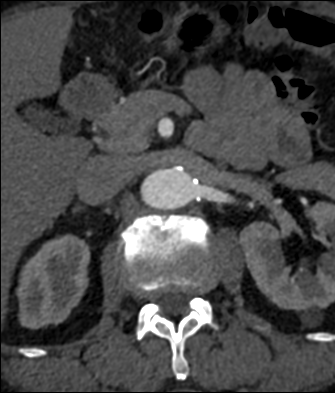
CT angiography of the abdomen, axial slice.
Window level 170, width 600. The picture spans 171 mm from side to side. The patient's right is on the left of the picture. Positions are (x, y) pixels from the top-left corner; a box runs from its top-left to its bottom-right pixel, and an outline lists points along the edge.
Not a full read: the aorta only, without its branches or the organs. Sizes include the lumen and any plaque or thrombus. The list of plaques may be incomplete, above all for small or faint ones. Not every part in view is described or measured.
Aorta:
Abdominal aorta (141, 165)-(195, 209): not aneurysmal, dissected or narrowed, about 22 mm wide, cut at a slant. Calcified plaque: (180, 168), on the left anterior side; (195, 181), on the left side.
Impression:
No aneurysm, dissection or stenosis here. Calcified plaque.